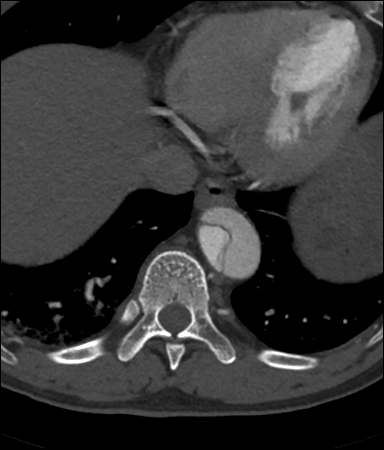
CT angiography of the chest, axial slice.
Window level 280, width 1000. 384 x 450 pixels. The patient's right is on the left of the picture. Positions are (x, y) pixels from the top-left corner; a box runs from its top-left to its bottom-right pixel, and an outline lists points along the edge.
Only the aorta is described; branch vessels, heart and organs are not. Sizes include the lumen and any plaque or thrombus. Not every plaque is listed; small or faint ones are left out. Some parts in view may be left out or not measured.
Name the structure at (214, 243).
True lumen of the descending thoracic aorta.
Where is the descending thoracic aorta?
(198, 207)-(258, 278).
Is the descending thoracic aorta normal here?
Dissected, with a true and a false lumen.
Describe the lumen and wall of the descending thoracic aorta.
True lumen: outline (202, 224) (215, 225) (227, 239) (228, 259) (224, 269) (219, 272) (207, 260) (208, 258) (200, 247) (198, 231), along the right wall. False lumen: (244, 251), on the left side, near 320 HU.